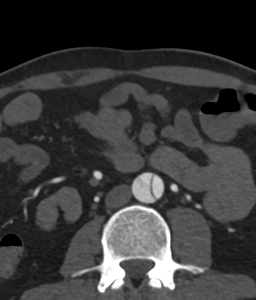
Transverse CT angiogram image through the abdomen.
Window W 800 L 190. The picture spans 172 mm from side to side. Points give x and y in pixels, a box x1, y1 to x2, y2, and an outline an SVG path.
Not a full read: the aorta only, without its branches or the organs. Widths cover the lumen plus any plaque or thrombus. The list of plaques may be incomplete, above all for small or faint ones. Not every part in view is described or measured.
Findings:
Abdominal aorta outline M143 173H152L158 176L163 183L161 195L153 202H143L132 192L134 180Z: dissection, diameter about 21 mm. True lumen: (x=157, y=185), on the left side. False lumen: outline M143 173H149V190L155 199L153 202H143L132 192L134 180Z, along the right wall, about 350 HU.
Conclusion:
Dissection of the abdominal aorta.